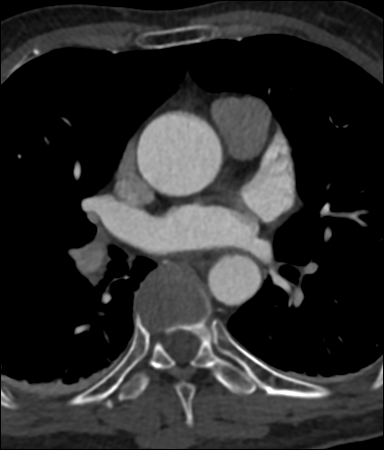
Transverse CT angiography image through the chest.
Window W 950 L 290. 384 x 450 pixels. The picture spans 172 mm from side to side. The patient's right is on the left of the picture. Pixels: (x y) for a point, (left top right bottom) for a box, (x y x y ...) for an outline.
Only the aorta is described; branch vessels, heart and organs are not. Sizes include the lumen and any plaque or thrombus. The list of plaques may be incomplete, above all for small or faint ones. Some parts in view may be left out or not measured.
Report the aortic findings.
Proximal ascending aorta (137 111 221 195): borderline calibre; not dissected or narrowed, diameter about 38 mm.
Descending thoracic aorta (209 255 260 303): not aneurysmal, dissected or narrowed, measuring 24 by 22 mm. Contrast-filled lumen: about 410 HU.